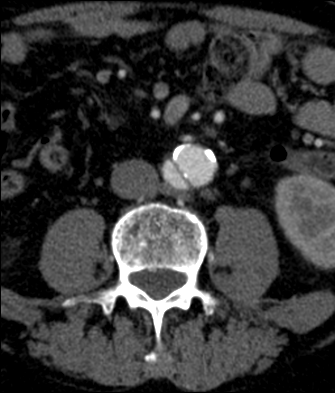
Transverse CT angiography image through the abdomen.
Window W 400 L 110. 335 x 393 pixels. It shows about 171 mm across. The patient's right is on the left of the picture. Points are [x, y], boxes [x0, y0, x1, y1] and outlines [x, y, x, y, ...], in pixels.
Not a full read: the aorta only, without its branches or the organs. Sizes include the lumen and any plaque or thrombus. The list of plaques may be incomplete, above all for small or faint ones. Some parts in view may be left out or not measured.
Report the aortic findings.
Abdominal aorta [164, 144, 216, 188]: dissected, with a true and a false lumen, measuring 28 by 22 mm. True lumen: outline [190, 145, 202, 148, 204, 158, 213, 168, 211, 177, 201, 185, 193, 185, 190, 182, 187, 178, 189, 169, 182, 168, 178, 161, 179, 154], on the left side, about 200 HU. False lumen: outline [168, 160, 177, 170, 180, 170, 180, 175, 186, 182, 186, 188, 176, 188, 164, 177, 164, 165], on the right posterior side, near 180 HU. Wall calcification: [176, 152], along the right anterior wall; [211, 156], on the left anterior side.